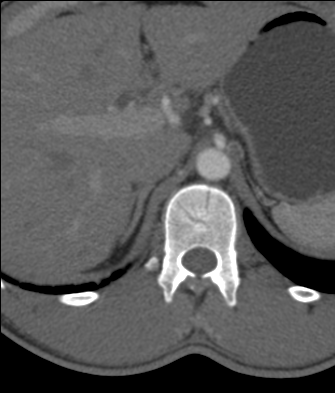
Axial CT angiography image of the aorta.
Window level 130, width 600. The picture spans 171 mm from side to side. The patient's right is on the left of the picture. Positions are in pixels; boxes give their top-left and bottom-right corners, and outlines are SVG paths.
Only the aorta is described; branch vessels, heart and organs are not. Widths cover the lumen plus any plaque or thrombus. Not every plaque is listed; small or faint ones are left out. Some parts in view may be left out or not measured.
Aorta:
Aorta x1=197 y1=147 x2=230 y2=178: normal, 18 x 16 mm.
Impression:
Normal aorta here.